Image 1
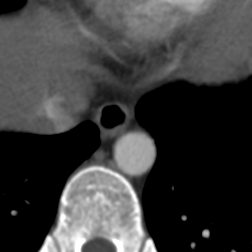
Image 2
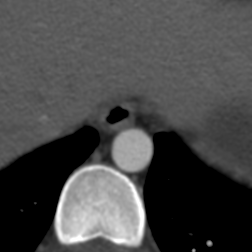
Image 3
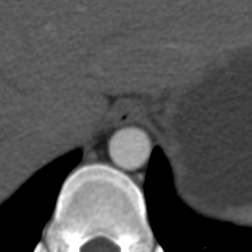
Axial CT angiography series of the aorta from top to bottom.
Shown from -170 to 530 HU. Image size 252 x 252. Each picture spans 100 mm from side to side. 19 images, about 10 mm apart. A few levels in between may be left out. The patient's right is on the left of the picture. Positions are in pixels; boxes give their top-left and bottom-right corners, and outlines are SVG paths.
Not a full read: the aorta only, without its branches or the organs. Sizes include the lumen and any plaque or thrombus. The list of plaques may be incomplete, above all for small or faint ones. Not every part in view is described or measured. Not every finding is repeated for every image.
Image 3. Aorta x1=110 y1=129 x2=148 y2=167: normal, measuring 16 by 15 mm.
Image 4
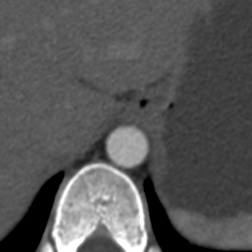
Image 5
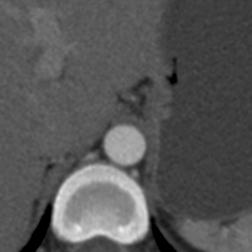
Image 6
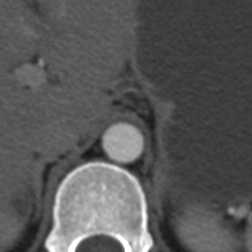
Image 5. Aorta x1=105 y1=126 x2=143 y2=164: unremarkable, 16 x 15 mm.
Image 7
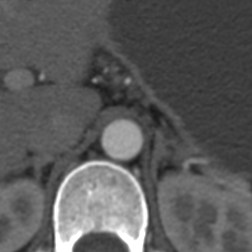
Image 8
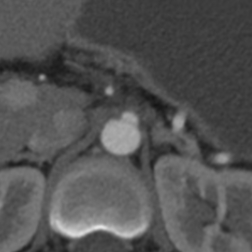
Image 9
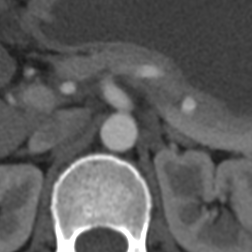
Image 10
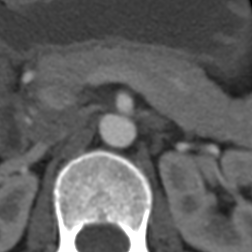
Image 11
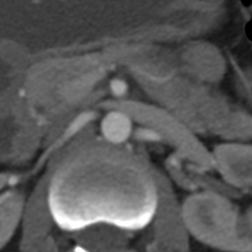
Image 11. Abdominal aorta x1=103 y1=112 x2=129 y2=140: unremarkable, 12 x 11 mm.
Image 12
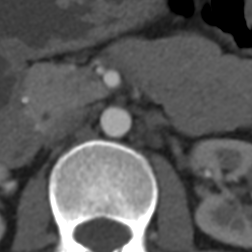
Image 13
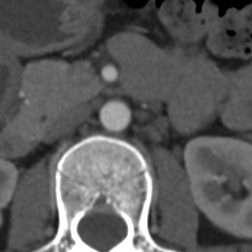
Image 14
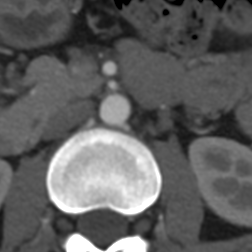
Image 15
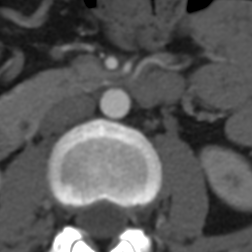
Image 15. Abdominal aorta x1=102 y1=91 x2=128 y2=117: normal, diameter about 11 mm.
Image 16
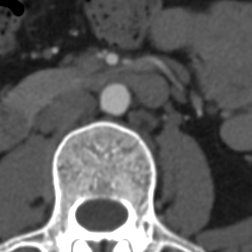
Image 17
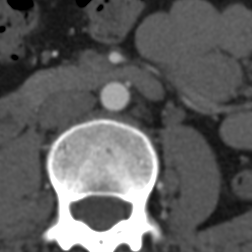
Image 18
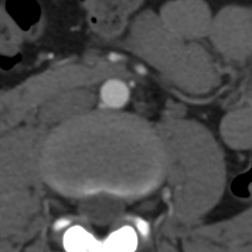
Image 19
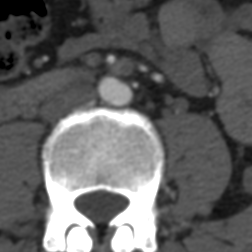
Image 16. Abdominal aorta x1=102 y1=85 x2=128 y2=111: unremarkable, 12 x 11 mm.
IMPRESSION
Normal aorta on these images.